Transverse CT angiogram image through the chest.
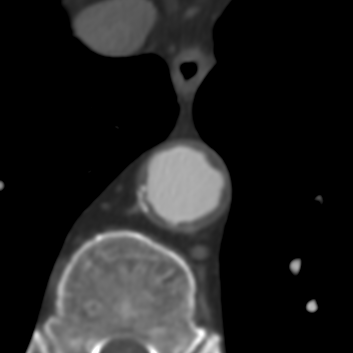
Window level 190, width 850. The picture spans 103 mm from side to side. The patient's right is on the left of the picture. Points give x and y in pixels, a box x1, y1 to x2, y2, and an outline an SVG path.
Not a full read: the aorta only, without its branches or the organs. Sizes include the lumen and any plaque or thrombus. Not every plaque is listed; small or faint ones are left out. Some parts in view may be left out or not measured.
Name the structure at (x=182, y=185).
Lumen of the descending thoracic aorta.
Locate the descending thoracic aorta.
x1=138 y1=143 x2=224 y2=227.
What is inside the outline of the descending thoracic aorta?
Lumen: outline M178 145L201 152L222 175V185L218 203L210 211L192 220L167 221L147 199L145 184L154 155Z, near 340 HU. Non-calcified plaque or thrombus: (x=212, y=161), on the left anterior side, near 30 HU.
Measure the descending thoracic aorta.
Measuring 26 by 25 mm.
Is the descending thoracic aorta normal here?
Not aneurysmal, dissected or narrowed.